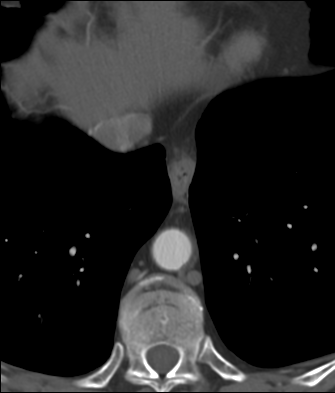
Axial CT angiogram image of the aorta.
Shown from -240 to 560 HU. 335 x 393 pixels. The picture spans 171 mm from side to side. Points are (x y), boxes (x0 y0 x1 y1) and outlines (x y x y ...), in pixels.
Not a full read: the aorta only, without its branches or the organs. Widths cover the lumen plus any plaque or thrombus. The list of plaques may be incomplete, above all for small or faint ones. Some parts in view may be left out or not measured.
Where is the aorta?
Outline (167 231 180 232 186 237 189 244 188 257 177 268 162 266 155 256 155 243).
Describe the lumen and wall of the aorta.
Patent lumen: near 310 HU.
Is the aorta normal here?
Not aneurysmal, dissected or narrowed.
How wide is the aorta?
About 19 mm across.